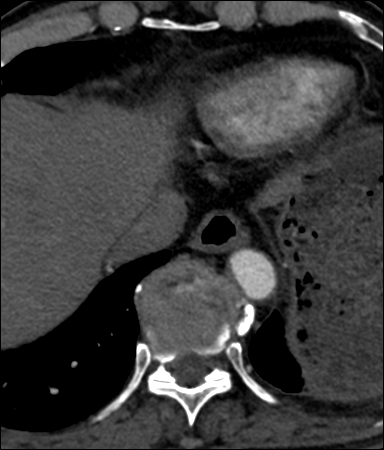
CT angiogram of the aorta, axial slice.
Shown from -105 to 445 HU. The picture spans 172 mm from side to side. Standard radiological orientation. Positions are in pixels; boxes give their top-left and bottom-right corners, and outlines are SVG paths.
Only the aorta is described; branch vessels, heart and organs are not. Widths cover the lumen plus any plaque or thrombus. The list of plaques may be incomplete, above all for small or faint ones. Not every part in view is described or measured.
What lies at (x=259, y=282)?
Lumen of the aorta.
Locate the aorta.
x1=233 y1=251 x2=273 y2=297.
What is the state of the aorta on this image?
No aneurysm, dissection or stenosis.
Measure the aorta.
Short axis about 16 mm (oblique cut).
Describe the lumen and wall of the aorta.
Lumen: near 270 HU.